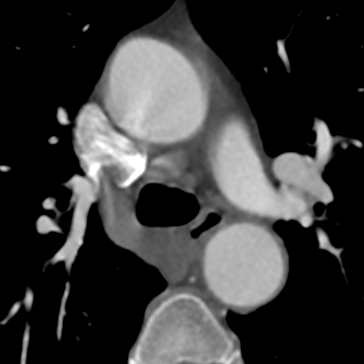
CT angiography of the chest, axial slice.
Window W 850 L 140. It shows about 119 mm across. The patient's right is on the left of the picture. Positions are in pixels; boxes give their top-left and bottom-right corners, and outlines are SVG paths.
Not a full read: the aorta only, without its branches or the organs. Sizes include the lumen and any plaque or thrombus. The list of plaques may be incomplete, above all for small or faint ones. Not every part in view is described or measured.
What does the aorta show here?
Ascending aorta x1=110 y1=40 x2=203 y2=141: no aneurysm, dissection or stenosis, diameter about 32 mm.
Descending thoracic aorta x1=206 y1=224 x2=281 y2=305: not aneurysmal, dissected or narrowed, 27 x 25 mm. Patent lumen: near 310 HU.